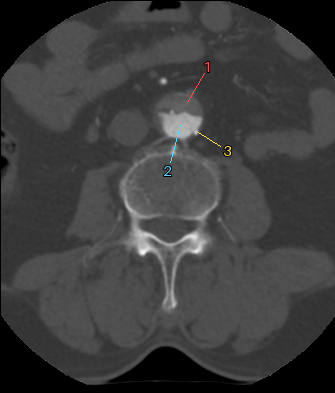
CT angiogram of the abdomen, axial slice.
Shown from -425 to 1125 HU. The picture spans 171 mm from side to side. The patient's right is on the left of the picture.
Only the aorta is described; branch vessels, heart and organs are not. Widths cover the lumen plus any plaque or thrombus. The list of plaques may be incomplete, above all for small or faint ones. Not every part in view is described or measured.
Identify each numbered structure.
1. False lumen of the abdominal aorta.
2. True lumen of the abdominal aorta.
3. Wall calcification in the abdominal aorta.
Dissection of the abdominal aorta. Calcified plaque.